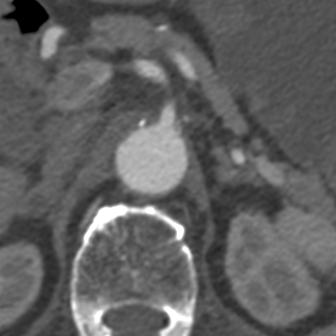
Transverse CT angiography image through the aorta.
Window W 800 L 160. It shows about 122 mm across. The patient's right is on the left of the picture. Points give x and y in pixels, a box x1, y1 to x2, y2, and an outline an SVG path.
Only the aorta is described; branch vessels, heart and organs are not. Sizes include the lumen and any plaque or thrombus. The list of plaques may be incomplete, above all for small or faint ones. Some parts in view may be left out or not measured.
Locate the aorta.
Outline M162 115H170L178 123L187 152L183 177L163 193L131 190L118 175L116 150L140 124H154Z.
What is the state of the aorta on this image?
Mildly dilated; no dissection or stenosis.
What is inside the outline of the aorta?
Patent lumen: about 320 HU.
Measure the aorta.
Measuring 29 by 25 mm.